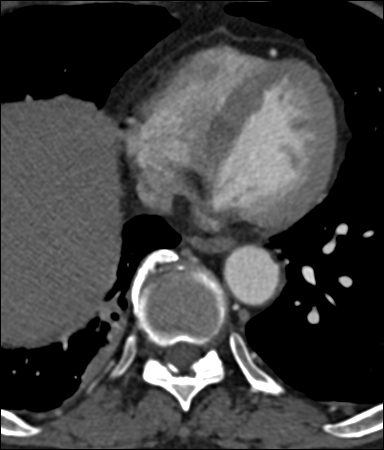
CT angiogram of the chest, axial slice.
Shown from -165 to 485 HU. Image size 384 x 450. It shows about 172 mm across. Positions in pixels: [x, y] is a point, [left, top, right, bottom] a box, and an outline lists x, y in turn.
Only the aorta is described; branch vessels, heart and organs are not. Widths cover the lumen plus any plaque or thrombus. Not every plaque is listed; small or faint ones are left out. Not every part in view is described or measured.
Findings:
Descending thoracic aorta [227, 248, 276, 302]: no aneurysm, dissection or stenosis, measuring 25 by 22 mm. Lumen: near 260 HU.
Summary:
No aneurysm, dissection or stenosis here.